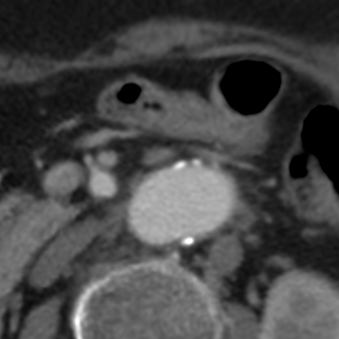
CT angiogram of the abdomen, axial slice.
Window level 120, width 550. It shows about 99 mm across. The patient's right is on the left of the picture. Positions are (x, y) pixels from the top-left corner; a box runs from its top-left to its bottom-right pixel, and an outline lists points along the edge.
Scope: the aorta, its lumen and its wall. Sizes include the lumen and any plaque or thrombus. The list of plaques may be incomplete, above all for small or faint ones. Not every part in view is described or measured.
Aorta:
Abdominal aorta (131, 156)-(231, 243): single lumen, without aneurysm or stenosis, about 23 mm wide, cut at a slant. Calcified plaque: (180, 165), on the anterior side; (189, 240), along the posterior wall.
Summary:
No aneurysm, dissection or stenosis here. Calcified plaque.